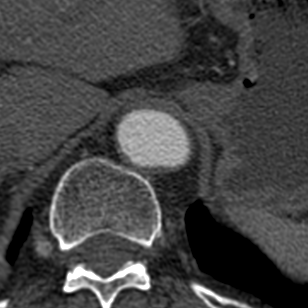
Transverse CT angiogram image through the aorta.
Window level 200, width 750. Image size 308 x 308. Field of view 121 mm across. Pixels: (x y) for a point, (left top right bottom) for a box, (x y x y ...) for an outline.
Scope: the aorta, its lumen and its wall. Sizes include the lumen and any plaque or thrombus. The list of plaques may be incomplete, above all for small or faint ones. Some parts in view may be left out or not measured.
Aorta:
Aorta outline (141 109 165 113 184 130 187 158 177 168 139 172 120 158 116 149 118 125 132 111): single lumen, without aneurysm or stenosis, diameter about 27 mm. Non-calcified wall material: (131 165), on the right posterior side, near 60 HU.
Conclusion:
No aneurysm, dissection or stenosis here. Atherosclerosis, with non-calcified plaque or thrombus.